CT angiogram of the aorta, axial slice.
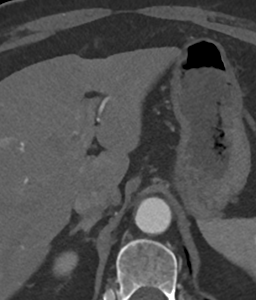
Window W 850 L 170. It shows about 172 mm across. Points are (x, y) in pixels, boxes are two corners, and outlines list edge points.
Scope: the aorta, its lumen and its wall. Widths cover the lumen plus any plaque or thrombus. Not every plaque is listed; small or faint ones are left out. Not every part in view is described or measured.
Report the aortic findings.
Aorta (135, 199)-(169, 231): single lumen, without aneurysm or stenosis, diameter about 23 mm.